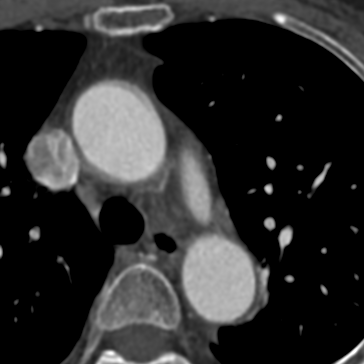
Transverse CT angiogram image through the chest.
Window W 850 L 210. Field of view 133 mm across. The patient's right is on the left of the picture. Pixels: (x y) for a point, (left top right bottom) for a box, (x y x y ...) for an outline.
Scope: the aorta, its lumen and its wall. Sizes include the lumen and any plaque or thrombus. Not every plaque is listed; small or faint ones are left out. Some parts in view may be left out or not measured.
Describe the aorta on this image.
Ascending aorta: outline (107 82 135 87 150 101 161 121 164 155 157 170 144 179 121 181 99 170 85 157 74 135 77 101 90 87)
- finding: not aneurysmal, dissected or narrowed
- size: short axis about 31 mm (oblique cut)
- lumen: about 400 HU
Descending aorta: outline (210 235 217 235 239 246 252 265 252 300 248 308 232 320 206 319 196 311 185 294 183 264 187 250 200 237)
- finding: no aneurysm, dissection or stenosis
- size: short axis about 26 mm (oblique cut)